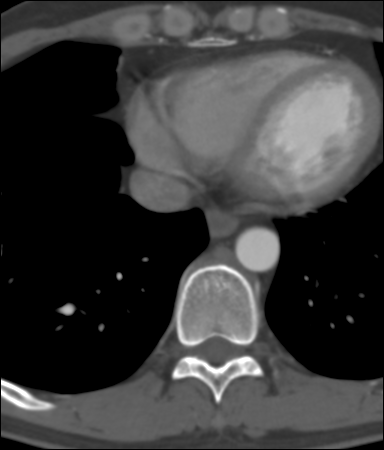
CT angiography of the chest, axial slice.
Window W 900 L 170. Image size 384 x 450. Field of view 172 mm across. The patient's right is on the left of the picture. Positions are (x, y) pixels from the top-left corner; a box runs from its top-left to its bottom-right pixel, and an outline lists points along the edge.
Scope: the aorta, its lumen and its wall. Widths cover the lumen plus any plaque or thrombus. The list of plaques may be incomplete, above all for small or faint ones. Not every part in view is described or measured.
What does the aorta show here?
Descending aorta (237, 230)-(278, 270): unremarkable, 19 x 18 mm.